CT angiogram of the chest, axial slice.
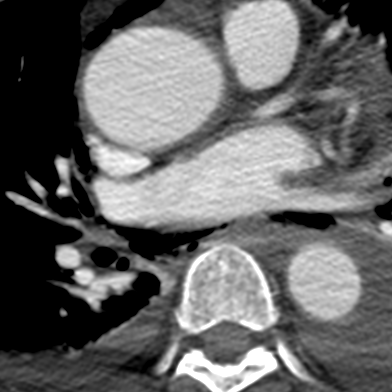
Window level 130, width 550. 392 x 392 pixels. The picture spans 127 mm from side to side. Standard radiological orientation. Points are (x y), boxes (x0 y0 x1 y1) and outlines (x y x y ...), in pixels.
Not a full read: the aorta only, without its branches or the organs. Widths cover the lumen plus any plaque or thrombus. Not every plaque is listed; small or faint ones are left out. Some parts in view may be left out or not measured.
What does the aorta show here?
Ascending aorta: outline (136 27 181 31 198 40 221 65 223 88 217 104 195 130 159 148 129 148 112 140 85 106 83 77 94 56 119 33)
- finding: borderline in width, below aneurysm size; no dissection or stenosis
- size: short axis about 39 mm (oblique cut)
Descending thoracic aorta: outline (305 245 333 245 347 255 356 268 360 293 343 316 322 318 311 314 290 291 288 266)
- finding: not aneurysmal, dissected or narrowed
- size: 26 x 22 mm
- contrast-filled lumen: near 270 HU